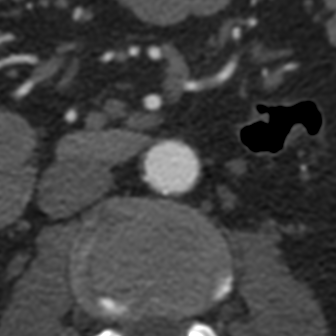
CT angiogram of the abdomen, axial slice.
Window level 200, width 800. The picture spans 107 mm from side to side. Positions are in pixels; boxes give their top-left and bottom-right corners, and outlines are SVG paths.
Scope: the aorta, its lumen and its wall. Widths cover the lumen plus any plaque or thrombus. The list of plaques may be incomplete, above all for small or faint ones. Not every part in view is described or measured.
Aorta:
Abdominal aorta x1=144 y1=142 x2=195 y2=192: single lumen, without aneurysm or stenosis, measuring 17 by 16 mm.
Conclusion:
No aneurysm, dissection or stenosis here.